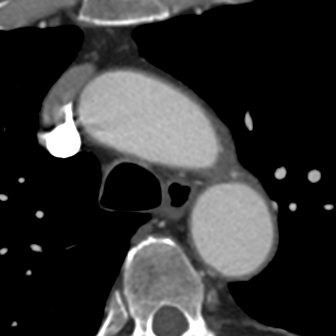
CT angiogram of the upper chest, axial slice.
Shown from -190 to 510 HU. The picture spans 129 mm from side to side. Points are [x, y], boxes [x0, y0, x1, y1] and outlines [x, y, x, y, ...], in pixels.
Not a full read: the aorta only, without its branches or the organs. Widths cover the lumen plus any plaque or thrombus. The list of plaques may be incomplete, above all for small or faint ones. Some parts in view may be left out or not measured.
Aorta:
Aortic arch outline [115, 71, 139, 72, 190, 99, 201, 99, 227, 127, 236, 159, 266, 194, 273, 225, 271, 248, 253, 271, 227, 276, 208, 264, 195, 246, 191, 213, 211, 183, 204, 169, 169, 166, 127, 154, 96, 140, 78, 120, 85, 86, 97, 76]: not aneurysmal, dissected or narrowed, cut lengthwise, about 30 mm wide. Non-calcified plaque or thrombus: outline [195, 99, 201, 99, 227, 127, 236, 159, 259, 181, 266, 194, 264, 198, 246, 183, 212, 183, 207, 169, 214, 166, 223, 148, 209, 118, 195, 103].
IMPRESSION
No aneurysm, dissection or stenosis here. Atherosclerosis, with non-calcified plaque or thrombus.